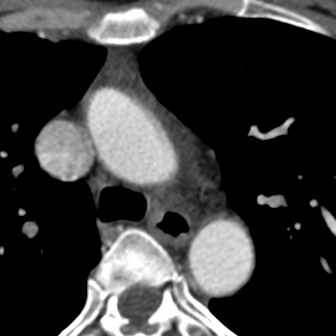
Transverse CT angiogram image through the chest.
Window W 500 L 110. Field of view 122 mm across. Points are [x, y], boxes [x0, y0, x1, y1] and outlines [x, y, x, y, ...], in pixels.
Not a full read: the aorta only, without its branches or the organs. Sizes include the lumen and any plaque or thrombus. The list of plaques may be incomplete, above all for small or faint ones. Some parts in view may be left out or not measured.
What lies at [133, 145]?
Lumen of the ascending aorta.
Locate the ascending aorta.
Outline [101, 88, 113, 88, 135, 99, 159, 123, 176, 156, 176, 169, 168, 179, 150, 184, 128, 181, 109, 170, 90, 152, 87, 110, 89, 99].
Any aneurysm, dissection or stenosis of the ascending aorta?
Not aneurysmal, dissected or narrowed.
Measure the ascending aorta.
About 25 mm wide, cut at a slant.
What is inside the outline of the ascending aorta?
Lumen: near 250 HU.
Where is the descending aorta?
Outline [215, 220, 231, 220, 244, 230, 252, 247, 252, 267, 234, 290, 210, 295, 194, 282, 190, 247, 194, 237].
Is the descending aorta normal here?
Single lumen, without aneurysm or stenosis.
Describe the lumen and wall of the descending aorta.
Lumen: near 270 HU.
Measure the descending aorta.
Measuring 28 by 23 mm.